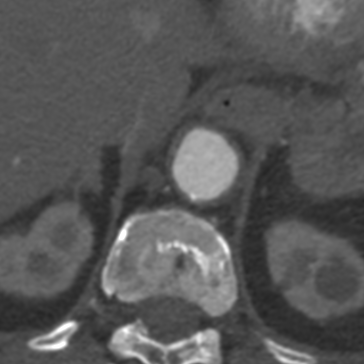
Transverse CT angiogram image through the aorta.
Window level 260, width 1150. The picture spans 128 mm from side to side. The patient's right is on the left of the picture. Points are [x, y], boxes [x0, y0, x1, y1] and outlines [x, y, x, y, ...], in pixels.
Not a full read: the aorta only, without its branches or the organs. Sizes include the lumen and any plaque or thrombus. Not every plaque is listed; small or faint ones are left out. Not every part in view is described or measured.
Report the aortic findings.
Aorta: [166, 125, 243, 203]
- finding: mild dilatation
- size: diameter about 27 mm
- lumen: outline [195, 127, 222, 135, 237, 156, 232, 183, 216, 197, 205, 201, 193, 191, 185, 193, 172, 174, 175, 153, 185, 135]
- non-calcified plaque or thrombus: [170, 160], on the right side; [231, 141], on the left anterior side